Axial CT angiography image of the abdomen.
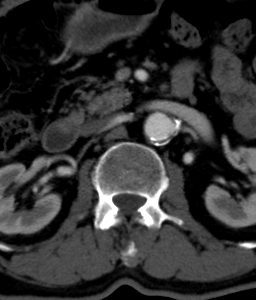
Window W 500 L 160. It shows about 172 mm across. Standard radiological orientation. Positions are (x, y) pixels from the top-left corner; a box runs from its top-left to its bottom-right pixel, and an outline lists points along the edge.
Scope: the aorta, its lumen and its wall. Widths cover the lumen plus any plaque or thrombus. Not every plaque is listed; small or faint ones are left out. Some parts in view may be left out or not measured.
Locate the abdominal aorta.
Outline (156, 111) (167, 112) (180, 122) (178, 131) (164, 144) (155, 144) (147, 137) (144, 131) (145, 120) (150, 114).
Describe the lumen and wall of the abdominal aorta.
Contrast-filled lumen: (158, 125), about 250 HU. Wall calcification: (152, 138), along the posterior wall; (157, 144), on the posterior side; (177, 122), on the left side.
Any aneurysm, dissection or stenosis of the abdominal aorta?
Not aneurysmal, dissected or narrowed.
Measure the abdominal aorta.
About 23 mm across.